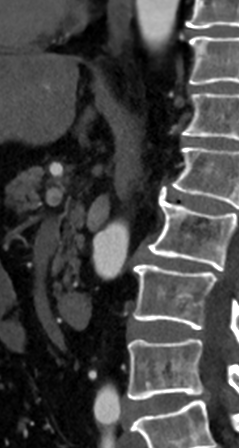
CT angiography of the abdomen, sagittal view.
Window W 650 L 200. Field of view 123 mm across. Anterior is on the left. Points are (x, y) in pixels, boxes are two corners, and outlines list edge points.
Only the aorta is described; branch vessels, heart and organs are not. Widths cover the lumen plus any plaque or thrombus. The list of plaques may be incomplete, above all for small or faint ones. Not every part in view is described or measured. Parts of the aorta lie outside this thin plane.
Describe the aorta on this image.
Descending thoracic aorta (137, 0)-(177, 39): not aneurysmal, dissected or narrowed, cut off-center by this plane.
Abdominal aorta (92, 225)-(127, 277): not aneurysmal, dissected or narrowed, up to about 16 mm wide on this picture.
Abdominal aorta (95, 389)-(119, 423): no aneurysm, dissection or stenosis, greatest width here about 12 mm.